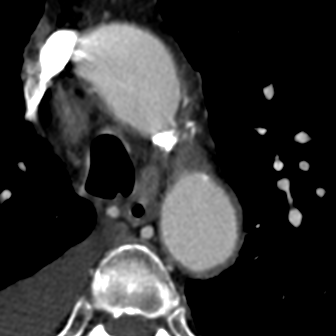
Transverse CT angiogram image through the upper chest.
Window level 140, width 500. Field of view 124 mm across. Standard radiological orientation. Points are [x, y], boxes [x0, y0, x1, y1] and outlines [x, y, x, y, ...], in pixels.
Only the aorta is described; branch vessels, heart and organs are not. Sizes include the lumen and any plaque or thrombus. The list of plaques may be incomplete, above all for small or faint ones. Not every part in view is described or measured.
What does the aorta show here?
Aortic arch [73, 25, 193, 150]: single lumen, without aneurysm or stenosis, seen along its length, about 30 mm in width. Wall calcification: [162, 141].
Descending aorta [162, 173, 240, 273]: not aneurysmal, dissected or narrowed, about 29 mm wide, cut at a slant. Non-calcified wall material: outline [217, 179, 231, 191, 236, 209, 232, 208, 223, 189, 216, 186], on the left anterior side.